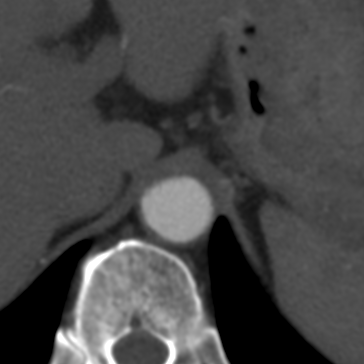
Axial CT angiography image of the aorta.
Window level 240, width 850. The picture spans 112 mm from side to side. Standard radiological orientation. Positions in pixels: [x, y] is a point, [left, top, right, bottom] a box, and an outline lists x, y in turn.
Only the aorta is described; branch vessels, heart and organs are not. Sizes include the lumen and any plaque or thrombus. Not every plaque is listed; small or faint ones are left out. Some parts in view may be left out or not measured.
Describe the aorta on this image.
Aorta: [144, 180, 209, 240]
- finding: not aneurysmal, dissected or narrowed
- size: measuring 20 by 19 mm
- contrast-filled lumen: near 340 HU